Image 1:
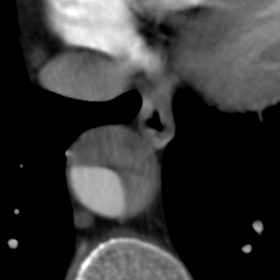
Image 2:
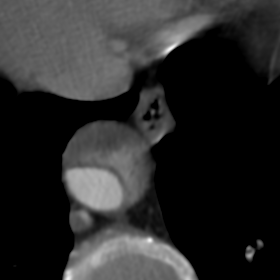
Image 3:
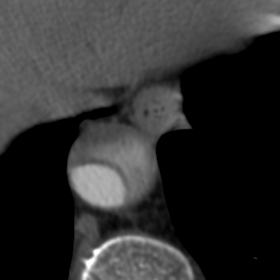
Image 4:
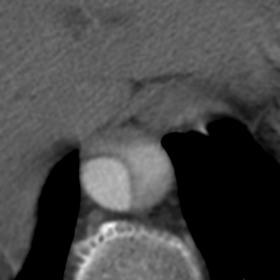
Consecutive axial CT angiography images running from head to feet.
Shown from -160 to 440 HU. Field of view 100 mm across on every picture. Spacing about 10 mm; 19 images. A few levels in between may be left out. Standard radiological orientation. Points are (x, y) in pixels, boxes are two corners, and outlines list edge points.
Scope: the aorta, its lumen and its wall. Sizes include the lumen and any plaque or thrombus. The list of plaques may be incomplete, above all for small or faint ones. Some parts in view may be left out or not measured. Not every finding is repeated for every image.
Image 3. Aorta (69, 124)-(154, 207): dissected, with a true and a false lumen, diameter about 30 mm. True lumen: (98, 185), along the right posterior wall. False lumen: (132, 156), on the left side, about 130 HU. Non-calcified wall material: (101, 135), along the right anterior wall.
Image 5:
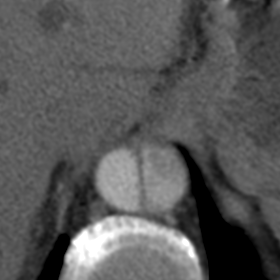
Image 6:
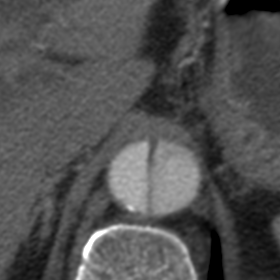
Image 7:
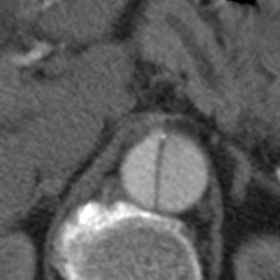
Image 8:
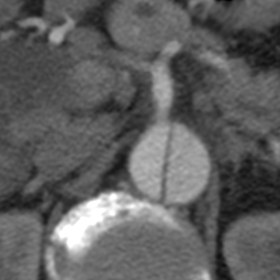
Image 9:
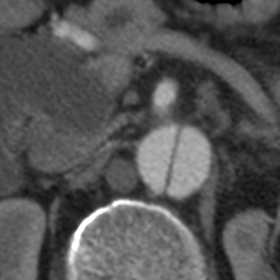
Image 5. Aorta (97, 137)-(182, 213): dissection, with two lumens, measuring 31 by 27 mm. True lumen: (117, 178), along the right wall. False lumen: (162, 191), on the left posterior side, about 180 HU. Non-calcified wall material: (143, 203), on the posterior side.
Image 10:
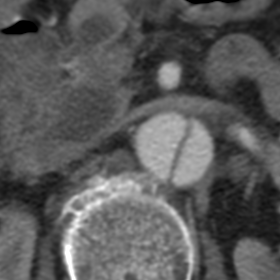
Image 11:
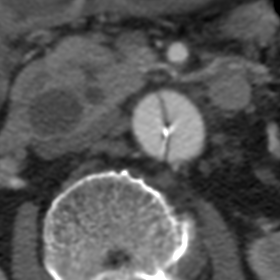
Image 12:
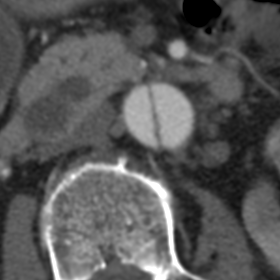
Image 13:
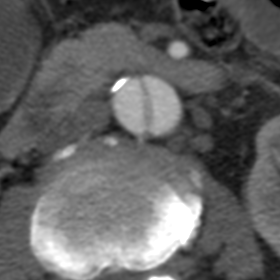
Image 11. Abdominal aorta (136, 94)-(203, 159): dissected, with a true and a false lumen, measuring 26 by 22 mm. True lumen: (146, 122), along the right wall. False lumen: (191, 132), on the left side, near 240 HU.
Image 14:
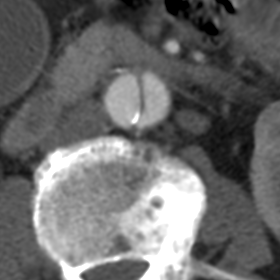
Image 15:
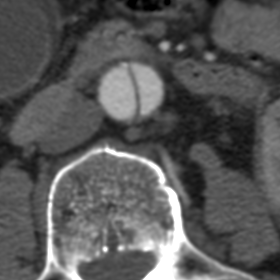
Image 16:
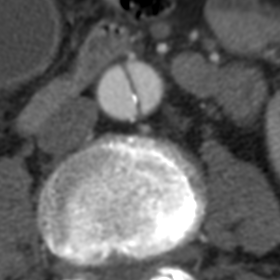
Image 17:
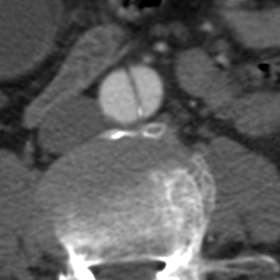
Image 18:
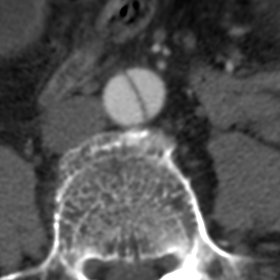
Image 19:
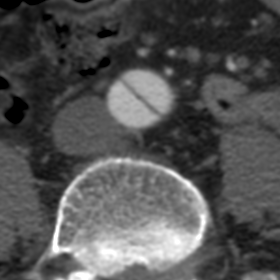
Image 14. Abdominal aorta (106, 75)-(165, 125): dissection, measuring 22 by 18 mm. True lumen: (122, 98), on the right side. False lumen: (156, 99), along the left wall, about 240 HU. Wall calcification: (135, 119), along the posterior wall.
Summary:
Dissection of the descending thoracic aorta and abdominal aorta, seen from images 1 to 19, widest on image 1 (short axis about 31 mm). Calcified plaque.